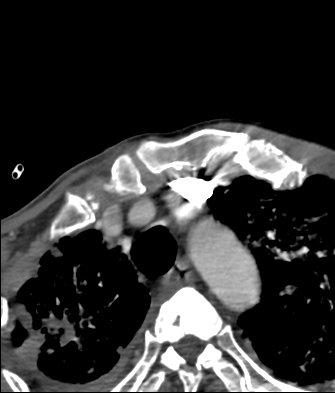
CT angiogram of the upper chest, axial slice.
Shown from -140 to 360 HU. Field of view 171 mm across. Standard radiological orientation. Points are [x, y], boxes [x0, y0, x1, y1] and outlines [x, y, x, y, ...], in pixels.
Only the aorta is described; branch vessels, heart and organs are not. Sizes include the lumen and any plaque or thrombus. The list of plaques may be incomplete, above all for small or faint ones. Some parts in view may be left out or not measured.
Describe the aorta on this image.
Aortic arch [190, 221, 257, 308]: no aneurysm, dissection or stenosis, seen along its length, about 25 mm in width. Contrast-filled lumen: about 200 HU.